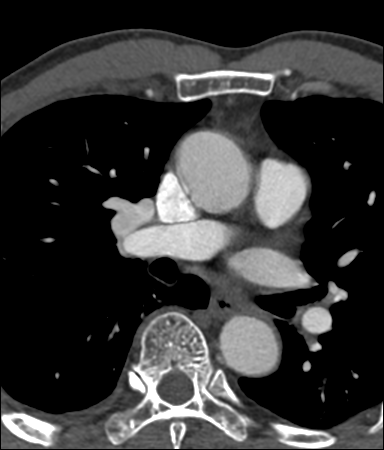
Transverse CT angiography image through the chest.
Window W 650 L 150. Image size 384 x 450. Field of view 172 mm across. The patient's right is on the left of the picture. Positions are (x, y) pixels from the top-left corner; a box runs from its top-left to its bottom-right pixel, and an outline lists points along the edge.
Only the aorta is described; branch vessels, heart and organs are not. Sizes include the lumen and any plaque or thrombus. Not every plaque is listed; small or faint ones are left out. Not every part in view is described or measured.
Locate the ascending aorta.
Outline (198, 132) (212, 132) (227, 138) (239, 149) (249, 166) (248, 189) (245, 197) (236, 206) (221, 210) (205, 207) (192, 191) (191, 185) (177, 171) (182, 144).
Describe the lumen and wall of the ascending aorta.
Contrast-filled lumen: near 260 HU.
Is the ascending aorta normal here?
Single lumen, without dissection or stenosis; this cut does not show the true width.
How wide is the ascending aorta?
Short axis about 29 mm (oblique cut).
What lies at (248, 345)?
Contrast-filled lumen of the descending aorta.
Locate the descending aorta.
Outline (245, 315) (263, 318) (275, 333) (276, 359) (266, 371) (239, 371) (227, 362) (222, 353) (221, 334) (224, 327) (234, 317).
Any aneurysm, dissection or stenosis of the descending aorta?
Single lumen, without aneurysm or stenosis.
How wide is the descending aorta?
About 26 mm across.
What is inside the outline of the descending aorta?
Contrast-filled lumen: about 260 HU.